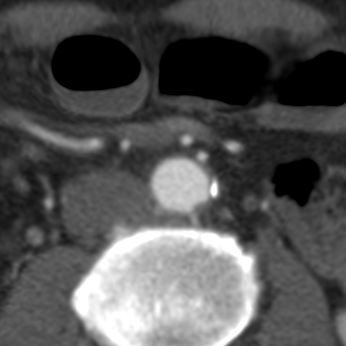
CT angiography of the abdomen, axial slice.
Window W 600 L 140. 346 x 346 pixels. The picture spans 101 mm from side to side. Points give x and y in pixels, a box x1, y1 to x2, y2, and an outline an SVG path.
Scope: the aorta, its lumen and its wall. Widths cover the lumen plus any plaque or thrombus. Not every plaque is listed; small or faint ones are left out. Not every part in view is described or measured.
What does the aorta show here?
Abdominal aorta: outline M169 160L203 162L218 181V195L194 210L164 207L152 188V179Z
- finding: single lumen, without aneurysm or stenosis
- size: about 15 mm wide, cut at a slant
- wall calcification: (x=213, y=189), along the left wall